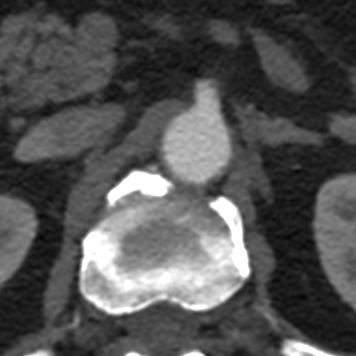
Transverse CT angiography image through the aorta.
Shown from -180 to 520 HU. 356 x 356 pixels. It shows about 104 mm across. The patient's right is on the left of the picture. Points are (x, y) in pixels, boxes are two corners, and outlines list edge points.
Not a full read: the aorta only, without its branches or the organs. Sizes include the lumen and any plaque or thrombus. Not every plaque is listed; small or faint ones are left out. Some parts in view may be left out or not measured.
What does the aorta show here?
[{"segment": "aorta", "location": "(166, 107)-(227, 180)", "finding": "not aneurysmal, dissected or narrowed", "size": "22 x 18 mm", "patent lumen": "near 300 HU"}]